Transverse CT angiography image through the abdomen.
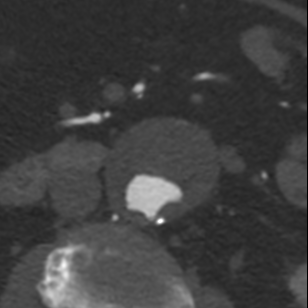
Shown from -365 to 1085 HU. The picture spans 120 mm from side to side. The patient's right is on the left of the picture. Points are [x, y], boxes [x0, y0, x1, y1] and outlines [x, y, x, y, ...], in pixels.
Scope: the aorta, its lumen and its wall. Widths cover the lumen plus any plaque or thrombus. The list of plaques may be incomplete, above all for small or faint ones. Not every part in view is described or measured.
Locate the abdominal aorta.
[109, 123, 218, 223].
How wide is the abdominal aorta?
Short axis about 39 mm (oblique cut).
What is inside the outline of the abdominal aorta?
Contrast-filled lumen: [148, 194], on the right posterior side, near 700 HU. Non-calcified wall material: [137, 215], on the right posterior side; [179, 153], nearly circumferential. Calcified plaque: [160, 221], on the posterior side.
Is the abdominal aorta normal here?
Aneurysmal dilatation.